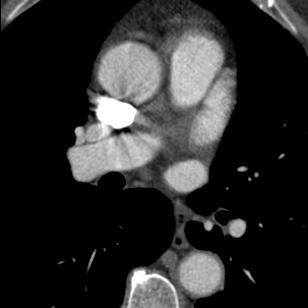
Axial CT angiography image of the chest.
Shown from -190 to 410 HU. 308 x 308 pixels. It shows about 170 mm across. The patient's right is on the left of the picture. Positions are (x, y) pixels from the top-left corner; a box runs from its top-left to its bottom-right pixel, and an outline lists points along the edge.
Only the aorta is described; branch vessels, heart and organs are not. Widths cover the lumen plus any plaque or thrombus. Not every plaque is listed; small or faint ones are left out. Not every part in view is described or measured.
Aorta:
Proximal ascending aorta (100, 43)-(158, 101): single lumen, without aneurysm or stenosis, 34 x 32 mm.
Descending aorta (181, 254)-(219, 292): no aneurysm, dissection or stenosis, measuring 22 by 21 mm.
IMPRESSION
No aneurysm, dissection or stenosis here.